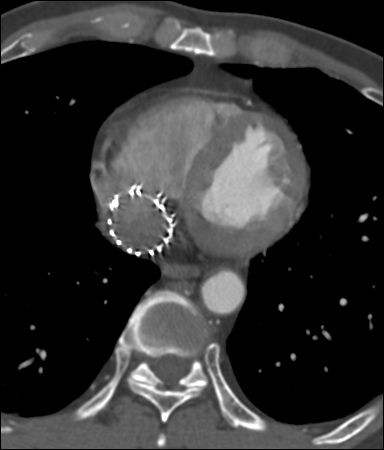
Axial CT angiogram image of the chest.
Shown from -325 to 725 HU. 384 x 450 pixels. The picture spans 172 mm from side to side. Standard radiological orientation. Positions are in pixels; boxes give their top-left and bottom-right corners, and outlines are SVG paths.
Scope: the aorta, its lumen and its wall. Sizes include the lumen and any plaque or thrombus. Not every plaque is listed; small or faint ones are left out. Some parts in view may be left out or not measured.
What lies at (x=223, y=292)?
Lumen of the descending thoracic aorta.
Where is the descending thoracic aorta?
Outline M221 270H231L243 285L240 304L233 311L224 314L210 311L204 305L201 294L203 283Z.
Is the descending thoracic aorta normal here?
Single lumen, without aneurysm or stenosis.
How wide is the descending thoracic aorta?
About 19 mm across.
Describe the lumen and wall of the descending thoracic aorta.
Lumen: near 390 HU.